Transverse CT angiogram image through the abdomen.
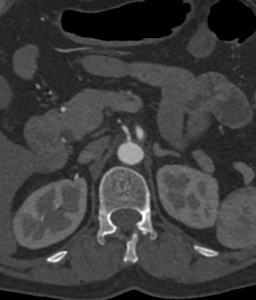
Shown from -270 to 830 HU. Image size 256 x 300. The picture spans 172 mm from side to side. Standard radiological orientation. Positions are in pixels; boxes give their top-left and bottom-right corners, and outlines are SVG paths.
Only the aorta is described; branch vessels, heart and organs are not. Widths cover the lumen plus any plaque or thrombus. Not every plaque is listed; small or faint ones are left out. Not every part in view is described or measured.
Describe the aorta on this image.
Abdominal aorta: outline M127 141H131L141 148L143 156L138 162L126 163L119 158L118 149Z
- finding: unremarkable
- size: measuring 18 by 15 mm
- lumen: near 440 HU